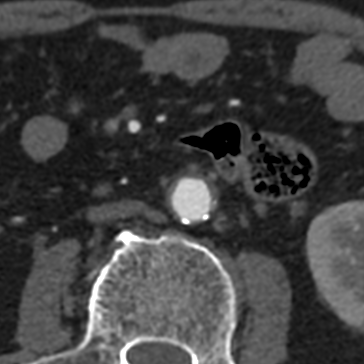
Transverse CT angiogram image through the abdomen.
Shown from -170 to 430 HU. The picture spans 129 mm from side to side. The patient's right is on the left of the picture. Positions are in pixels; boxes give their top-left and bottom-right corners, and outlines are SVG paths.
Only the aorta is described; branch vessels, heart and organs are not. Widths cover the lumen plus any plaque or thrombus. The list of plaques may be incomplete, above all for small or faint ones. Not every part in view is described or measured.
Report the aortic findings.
Abdominal aorta x1=173 y1=179 x2=208 y2=221: not aneurysmal, dissected or narrowed, 16 x 13 mm. Calcified plaque: (x=185, y=221), on the posterior side; (x=205, y=217), on the left posterior side.